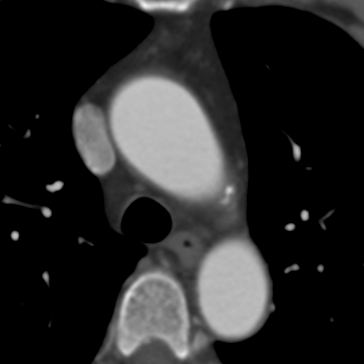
Transverse CT angiography image through the chest.
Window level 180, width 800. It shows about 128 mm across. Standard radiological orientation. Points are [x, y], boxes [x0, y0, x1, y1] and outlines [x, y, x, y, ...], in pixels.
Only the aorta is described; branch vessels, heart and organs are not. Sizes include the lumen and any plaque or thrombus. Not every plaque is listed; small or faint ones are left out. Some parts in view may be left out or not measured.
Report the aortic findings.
[{"segment": "ascending aorta", "location": "[110, 78, 231, 199]", "finding": "single lumen, without aneurysm or stenosis", "size": "short axis about 31 mm (oblique cut)", "contrast-filled lumen": "about 360 HU"},
{"segment": "descending thoracic aorta", "location": "[198, 242, 266, 334]", "finding": "not aneurysmal, dissected or narrowed", "size": "about 24 mm wide, cut at a slant", "contrast-filled lumen": "about 350 HU"}]